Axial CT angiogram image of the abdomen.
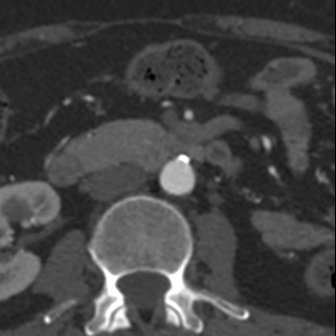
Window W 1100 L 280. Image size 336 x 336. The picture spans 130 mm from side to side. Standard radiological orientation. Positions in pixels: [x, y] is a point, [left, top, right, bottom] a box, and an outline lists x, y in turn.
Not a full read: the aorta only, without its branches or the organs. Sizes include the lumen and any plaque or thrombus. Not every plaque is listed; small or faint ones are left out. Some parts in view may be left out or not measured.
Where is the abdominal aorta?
Outline [177, 152, 186, 152, 192, 158, 193, 186, 183, 194, 165, 191, 160, 184, 163, 166].
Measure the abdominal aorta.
Short axis about 13 mm (oblique cut).
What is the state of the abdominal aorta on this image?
Single lumen, without aneurysm or stenosis.
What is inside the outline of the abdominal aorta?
Contrast-filled lumen: near 490 HU. Wall calcification: [184, 158], on the anterior side.